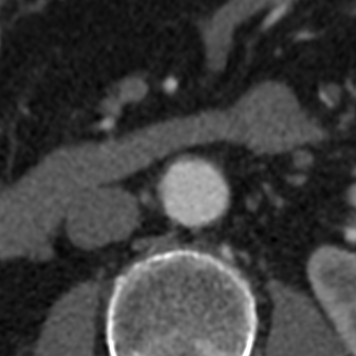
CT angiography of the abdomen, axial slice.
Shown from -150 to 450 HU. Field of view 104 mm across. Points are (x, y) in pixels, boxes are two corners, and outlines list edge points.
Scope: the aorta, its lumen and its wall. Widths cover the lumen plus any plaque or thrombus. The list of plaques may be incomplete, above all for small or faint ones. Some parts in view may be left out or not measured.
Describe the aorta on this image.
Abdominal aorta (162, 161)-(226, 225): no aneurysm, dissection or stenosis, 20 x 19 mm. Contrast-filled lumen: near 240 HU.